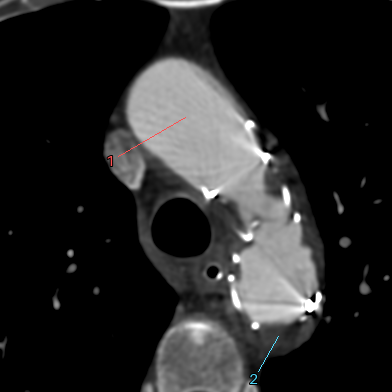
CT angiography of the upper chest, axial slice.
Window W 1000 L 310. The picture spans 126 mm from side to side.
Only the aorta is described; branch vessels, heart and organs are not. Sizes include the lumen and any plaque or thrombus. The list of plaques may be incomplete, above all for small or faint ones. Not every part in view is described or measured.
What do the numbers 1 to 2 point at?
1. True lumen of the aortic arch.
2. False lumen of the aortic arch.
Dissection in part of the aortic arch.